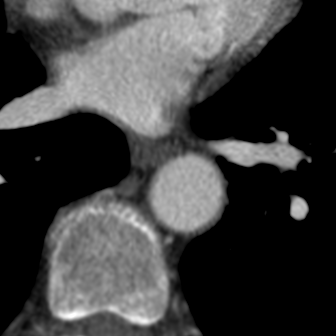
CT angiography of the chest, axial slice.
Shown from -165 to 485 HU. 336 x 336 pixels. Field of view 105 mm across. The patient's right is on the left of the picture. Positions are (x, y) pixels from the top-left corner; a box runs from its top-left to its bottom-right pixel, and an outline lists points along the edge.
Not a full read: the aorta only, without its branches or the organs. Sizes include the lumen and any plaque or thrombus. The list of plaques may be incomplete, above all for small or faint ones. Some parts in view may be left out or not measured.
Aorta:
Descending thoracic aorta (151, 155)-(221, 229): single lumen, without aneurysm or stenosis, diameter about 23 mm.
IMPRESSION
No aneurysm, dissection or stenosis here.